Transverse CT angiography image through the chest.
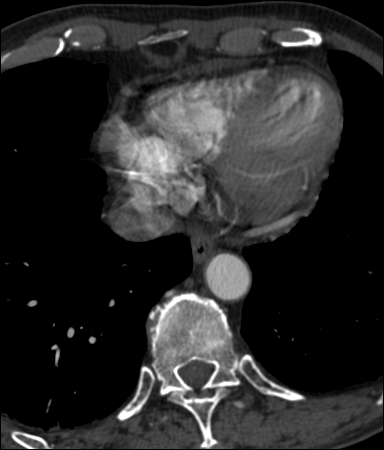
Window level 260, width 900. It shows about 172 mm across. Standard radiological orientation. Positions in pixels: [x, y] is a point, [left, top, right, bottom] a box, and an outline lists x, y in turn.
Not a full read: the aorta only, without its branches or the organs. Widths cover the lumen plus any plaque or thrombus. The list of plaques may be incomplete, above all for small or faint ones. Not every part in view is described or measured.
Aorta:
Descending thoracic aorta outline [217, 254, 236, 254, 249, 267, 249, 286, 236, 299, 218, 299, 204, 285, 204, 267]: not aneurysmal, dissected or narrowed, diameter about 21 mm. Contrast-filled lumen: near 390 HU.
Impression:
No aneurysm, dissection or stenosis here.